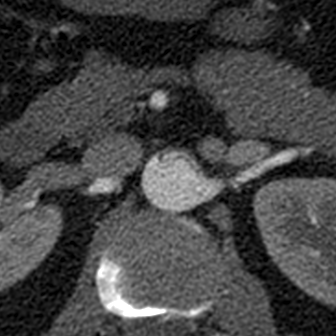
Transverse CT angiography image through the abdomen.
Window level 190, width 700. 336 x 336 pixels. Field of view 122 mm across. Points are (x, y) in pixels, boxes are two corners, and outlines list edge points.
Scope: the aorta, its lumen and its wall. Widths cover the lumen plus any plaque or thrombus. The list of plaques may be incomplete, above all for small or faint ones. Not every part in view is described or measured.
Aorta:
Abdominal aorta (142, 153)-(217, 211): dissected, with a true and a false lumen, measuring 27 by 21 mm. True lumen: (169, 157), on the anterior side, about 240 HU. False lumen: (183, 181), about 290 HU.
IMPRESSION
Dissection of the abdominal aorta.